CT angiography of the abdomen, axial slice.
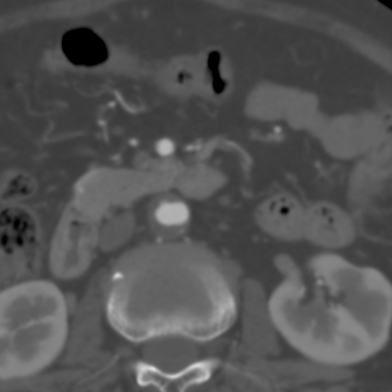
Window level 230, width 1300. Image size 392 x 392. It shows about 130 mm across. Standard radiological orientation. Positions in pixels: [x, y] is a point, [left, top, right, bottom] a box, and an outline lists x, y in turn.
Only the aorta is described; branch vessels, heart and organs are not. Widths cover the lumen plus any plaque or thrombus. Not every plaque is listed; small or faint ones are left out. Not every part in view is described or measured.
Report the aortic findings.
Abdominal aorta [147, 192, 189, 237]: thickened wall, lumen only mildly narrowed, measuring 15 by 14 mm. Lumen: [172, 213], taking 45% of the vessel's area, near 480 HU. Non-calcified plaque or thrombus: [169, 231], about 50 HU.